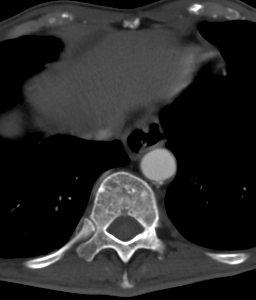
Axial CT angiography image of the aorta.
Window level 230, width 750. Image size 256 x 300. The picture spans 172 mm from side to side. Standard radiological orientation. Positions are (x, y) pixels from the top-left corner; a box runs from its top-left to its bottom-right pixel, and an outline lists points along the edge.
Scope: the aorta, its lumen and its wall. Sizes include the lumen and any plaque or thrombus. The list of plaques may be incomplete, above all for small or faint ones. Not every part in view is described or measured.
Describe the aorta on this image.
Aorta: outline (154, 149) (166, 150) (174, 160) (174, 175) (163, 185) (154, 185) (149, 181) (141, 167) (143, 157)
- finding: not aneurysmal, dissected or narrowed
- size: diameter about 24 mm